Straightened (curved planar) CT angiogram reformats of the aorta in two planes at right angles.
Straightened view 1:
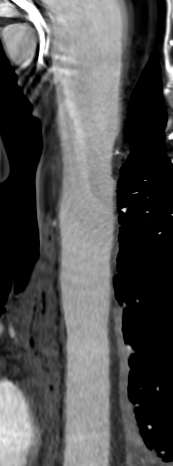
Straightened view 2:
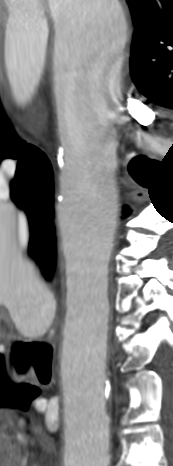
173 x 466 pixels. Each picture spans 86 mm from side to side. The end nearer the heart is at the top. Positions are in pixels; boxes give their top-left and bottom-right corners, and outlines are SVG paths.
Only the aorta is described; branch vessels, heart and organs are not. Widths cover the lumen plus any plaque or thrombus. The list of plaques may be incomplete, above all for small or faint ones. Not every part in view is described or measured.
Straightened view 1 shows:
Aorta from the ascending part to the descending thoracic part x1=41 y1=0 x2=125 y2=465: borderline in width in the ascending part, below aneurysm size; no dissection or stenosis, up to about 35 mm wide on this picture. Non-calcified wall material: (x=64, y=332), about 50 HU.
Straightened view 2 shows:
Aorta from the ascending part to the descending thoracic part x1=43 y1=0 x2=127 y2=465: borderline calibre in the ascending part; not dissected or narrowed, greatest width here about 36 mm. Calcified plaque: (x=60, y=161); (x=60, y=198); (x=107, y=390).
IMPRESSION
Borderline calibre of the ascending aorta. Atherosclerosis, with calcified and non-calcified wall material.